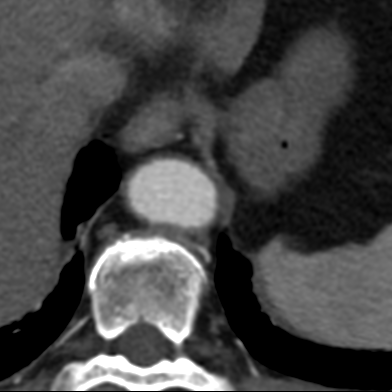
CT angiography of the aorta, axial slice.
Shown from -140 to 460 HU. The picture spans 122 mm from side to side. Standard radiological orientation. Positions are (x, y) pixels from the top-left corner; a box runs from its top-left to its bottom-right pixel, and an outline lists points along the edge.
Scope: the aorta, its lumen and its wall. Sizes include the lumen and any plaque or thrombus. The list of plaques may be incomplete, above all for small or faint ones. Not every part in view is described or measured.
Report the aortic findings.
Aorta (131, 161)-(214, 225): not aneurysmal, dissected or narrowed, about 20 mm wide, cut at a slant.